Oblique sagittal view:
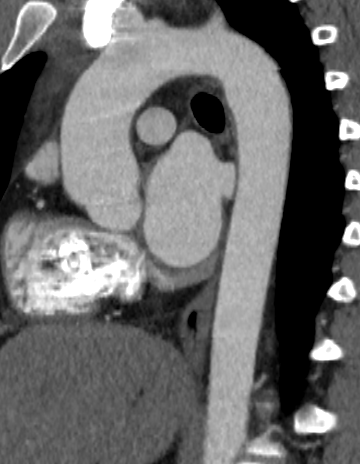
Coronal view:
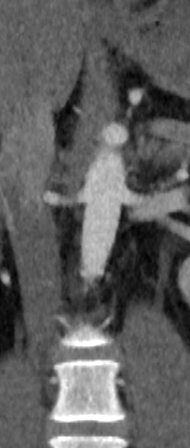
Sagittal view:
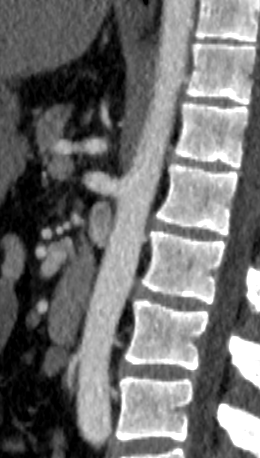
CT of the aorta, lengthwise reformats of the chest and abdomen.
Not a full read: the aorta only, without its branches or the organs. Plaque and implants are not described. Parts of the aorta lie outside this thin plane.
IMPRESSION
Contrast-enhanced, arterial phase. The aortic blood measures about 240 HU. Normal aorta of an adult under 30.